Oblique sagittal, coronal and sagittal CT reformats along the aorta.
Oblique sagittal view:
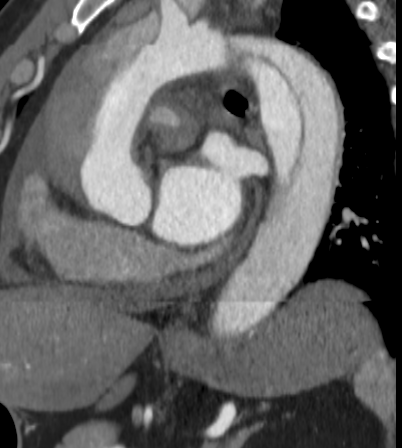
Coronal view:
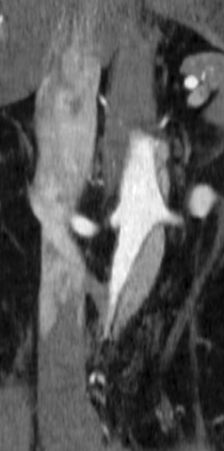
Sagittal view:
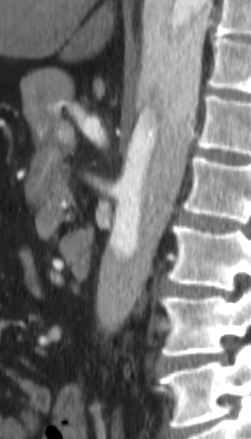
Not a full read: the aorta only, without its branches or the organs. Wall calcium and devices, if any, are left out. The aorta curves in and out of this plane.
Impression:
Arterial phase. Taken as a whole, the scan shows an untreated aortic dissection.